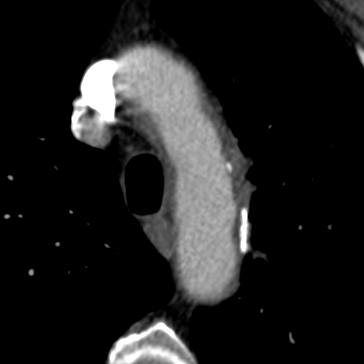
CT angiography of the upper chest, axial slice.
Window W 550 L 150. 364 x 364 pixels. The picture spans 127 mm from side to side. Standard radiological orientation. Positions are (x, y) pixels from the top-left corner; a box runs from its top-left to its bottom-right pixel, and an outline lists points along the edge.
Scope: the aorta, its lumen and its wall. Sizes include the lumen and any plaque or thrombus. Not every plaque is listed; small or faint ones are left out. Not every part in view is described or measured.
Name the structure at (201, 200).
Patent lumen of the aortic arch.
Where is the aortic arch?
Outline (140, 49) (156, 49) (192, 78) (198, 107) (215, 132) (219, 153) (229, 161) (227, 176) (234, 204) (229, 234) (234, 263) (231, 276) (216, 292) (192, 292) (184, 282) (180, 266) (178, 166) (166, 147) (155, 116) (134, 96) (134, 87) (140, 78) (136, 61).
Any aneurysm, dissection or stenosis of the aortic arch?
Not aneurysmal, dissected or narrowed.
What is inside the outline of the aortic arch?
Patent lumen: near 220 HU.
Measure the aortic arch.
Seen along its length, about 20 mm in width.